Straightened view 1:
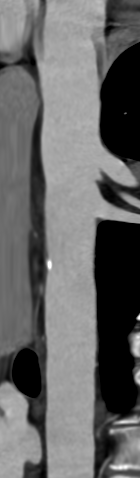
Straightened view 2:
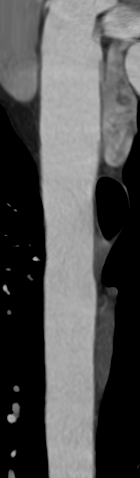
CT angiography: the aorta straightened along its center line, two perpendicular views.
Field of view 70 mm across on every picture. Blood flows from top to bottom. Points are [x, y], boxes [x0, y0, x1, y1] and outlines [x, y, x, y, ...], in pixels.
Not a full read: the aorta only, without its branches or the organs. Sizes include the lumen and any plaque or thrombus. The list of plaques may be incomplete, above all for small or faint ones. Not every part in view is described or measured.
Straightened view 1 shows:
Aorta from the ascending part to the descending thoracic part [39, 0, 116, 477]: no aneurysm, dissection or stenosis, greatest width here about 31 mm. Calcified plaque: [49, 265].
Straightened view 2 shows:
Aorta from the ascending part to the descending thoracic part [40, 0, 102, 477]: not aneurysmal, dissected or narrowed, greatest width here about 30 mm.
IMPRESSION
No aneurysm, dissection or stenosis here. Atherosclerosis, with aortic wall calcification.